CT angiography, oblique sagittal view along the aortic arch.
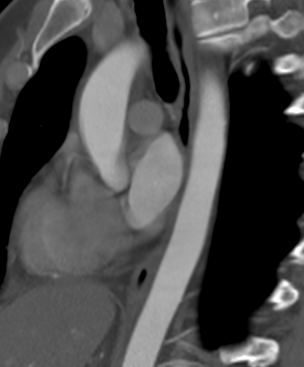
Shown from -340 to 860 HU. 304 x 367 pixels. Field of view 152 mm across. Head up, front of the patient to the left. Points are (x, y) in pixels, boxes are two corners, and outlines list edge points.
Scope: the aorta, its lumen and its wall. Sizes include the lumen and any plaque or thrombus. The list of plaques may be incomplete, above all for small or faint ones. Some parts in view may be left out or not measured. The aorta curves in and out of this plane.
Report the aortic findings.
Ascending aorta outline (122, 47) (134, 52) (134, 64) (126, 87) (120, 142) (115, 154) (105, 156) (88, 144) (83, 129) (81, 103) (87, 84) (94, 72) (109, 55) (117, 50) (120, 51): unremarkable, up to about 21 mm wide on this picture.
Aorta from the descending thoracic part to the diaphragm outline (208, 83) (214, 85) (221, 103) (221, 151) (200, 248) (184, 282) (180, 298) (160, 337) (151, 366) (124, 366) (134, 332) (177, 231) (181, 208) (184, 205) (185, 195) (188, 193) (195, 158) (197, 132) (204, 103) (204, 88) (208, 86): normal, up to about 14 mm wide on this picture.